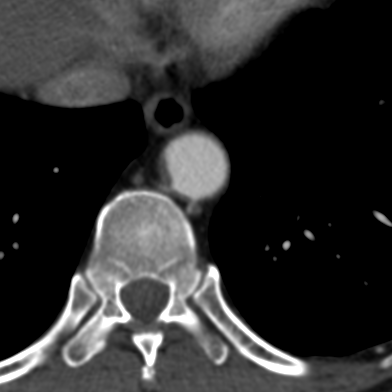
Axial CT angiogram image of the chest.
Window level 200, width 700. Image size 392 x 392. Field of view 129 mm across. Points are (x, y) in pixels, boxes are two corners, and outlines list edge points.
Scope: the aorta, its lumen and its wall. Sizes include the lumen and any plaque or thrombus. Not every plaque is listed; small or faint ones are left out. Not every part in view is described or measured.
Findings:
Descending aorta (166, 135)-(224, 197): unremarkable, diameter about 20 mm. Patent lumen: about 320 HU.
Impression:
Normal aorta here.